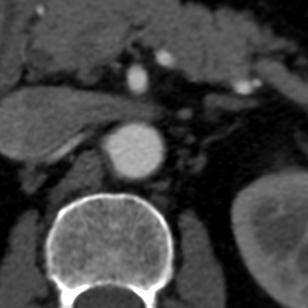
CT angiography of the aorta, axial slice.
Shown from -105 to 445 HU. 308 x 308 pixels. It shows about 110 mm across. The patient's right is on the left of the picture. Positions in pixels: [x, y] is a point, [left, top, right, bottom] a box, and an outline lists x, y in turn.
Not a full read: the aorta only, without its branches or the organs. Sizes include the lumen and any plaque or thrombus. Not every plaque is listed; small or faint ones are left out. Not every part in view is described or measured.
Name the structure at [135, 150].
Lumen of the aorta.
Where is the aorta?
Outline [128, 124, 143, 124, 151, 128, 162, 143, 159, 166, 143, 178, 128, 178, 120, 174, 109, 159, 109, 138].
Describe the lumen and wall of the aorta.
Lumen: near 260 HU.
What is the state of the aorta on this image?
Single lumen, without aneurysm or stenosis.
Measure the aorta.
20 x 20 mm.